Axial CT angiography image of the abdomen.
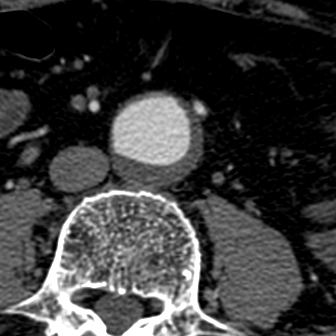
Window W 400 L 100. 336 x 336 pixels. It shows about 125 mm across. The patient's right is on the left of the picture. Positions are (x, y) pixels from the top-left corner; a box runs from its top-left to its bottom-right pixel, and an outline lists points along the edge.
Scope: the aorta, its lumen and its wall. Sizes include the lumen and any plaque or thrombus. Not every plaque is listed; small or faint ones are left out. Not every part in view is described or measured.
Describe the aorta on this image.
Abdominal aorta (110, 96)-(203, 190): aneurysmal dilatation, measuring 36 by 34 mm. Contrast-filled lumen: outline (150, 96) (175, 99) (176, 104) (185, 110) (190, 123) (189, 148) (172, 163) (145, 163) (114, 150) (112, 129) (116, 117) (130, 103), along the anterior wall. Non-calcified plaque or thrombus: outline (187, 107) (198, 118) (203, 134) (198, 161) (187, 175) (175, 185) (160, 190) (136, 187) (125, 179) (114, 165) (113, 152) (157, 166) (172, 164) (186, 154) (191, 140), on the posterior side.